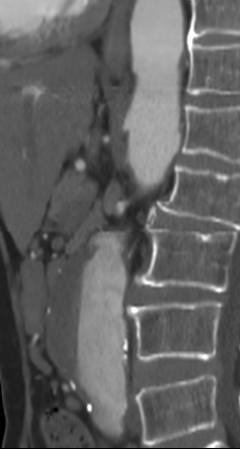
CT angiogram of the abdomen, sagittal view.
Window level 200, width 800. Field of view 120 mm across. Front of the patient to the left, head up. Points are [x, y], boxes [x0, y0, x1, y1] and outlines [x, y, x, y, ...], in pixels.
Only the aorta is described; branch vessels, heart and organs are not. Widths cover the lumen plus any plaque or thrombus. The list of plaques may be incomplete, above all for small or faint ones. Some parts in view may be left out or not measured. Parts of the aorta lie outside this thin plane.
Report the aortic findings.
[{"segment": "aorta from the descending thoracic part to the abdominal part", "location": "[124, 0, 186, 193]", "finding": "mild dilatation in the abdominal part", "size": "up to about 27 mm wide on this picture", "non-calcified plaque or thrombus": "outline [135, 182, 139, 182, 143, 187, 152, 187, 159, 182, 163, 185, 155, 188, 153, 193, 137, 193]; [181, 67]"},
{"segment": "abdominal aorta", "location": "[43, 229, 132, 418]", "finding": "aneurysmal dilatation", "size": "up to about 40 mm wide on this picture", "patent lumen": "[101, 334]", "non-calcified plaque or thrombus": "outline [93, 237, 98, 249, 84, 269, 77, 358, 80, 383, 99, 410, 97, 418, 92, 417, 86, 399, 65, 381, 43, 342, 47, 333, 45, 320, 50, 318, 47, 303, 61, 278, 55, 275, 61, 268, 61, 260, 77, 257, 78, 250]; outline [113, 229, 120, 229, 121, 235, 128, 244, 127, 252, 124, 254, 128, 259, 127, 263, 123, 264, 121, 260, 122, 246, 113, 233]; [125, 305]", "wall calcification": "[89, 409]; [125, 347]"}]